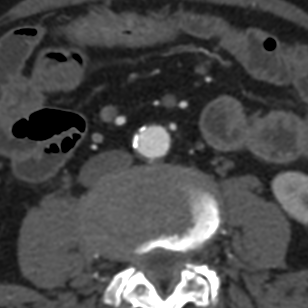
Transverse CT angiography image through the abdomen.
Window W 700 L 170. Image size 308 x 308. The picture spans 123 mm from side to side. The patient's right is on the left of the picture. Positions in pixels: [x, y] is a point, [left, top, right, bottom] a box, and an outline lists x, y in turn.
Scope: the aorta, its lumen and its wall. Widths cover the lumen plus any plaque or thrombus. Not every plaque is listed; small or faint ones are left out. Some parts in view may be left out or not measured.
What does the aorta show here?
Abdominal aorta [134, 123, 168, 156]: no aneurysm, dissection or stenosis, 14 x 13 mm. Contrast-filled lumen: [158, 137]. Calcified plaque: [135, 145], along the right wall.